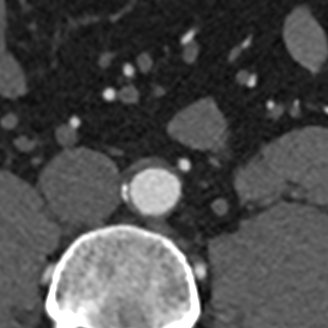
Transverse CT angiography image through the abdomen.
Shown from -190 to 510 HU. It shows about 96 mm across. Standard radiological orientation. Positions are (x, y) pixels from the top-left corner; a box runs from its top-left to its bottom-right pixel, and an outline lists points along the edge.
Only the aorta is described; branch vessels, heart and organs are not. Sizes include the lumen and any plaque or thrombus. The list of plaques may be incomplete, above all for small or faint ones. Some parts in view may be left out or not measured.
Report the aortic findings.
Abdominal aorta: (121, 162)-(180, 214)
- finding: not aneurysmal, dissected or narrowed
- size: diameter about 16 mm
- contrast-filled lumen: outline (145, 169) (165, 169) (180, 184) (176, 202) (159, 214) (144, 214) (128, 193) (128, 185), about 350 HU